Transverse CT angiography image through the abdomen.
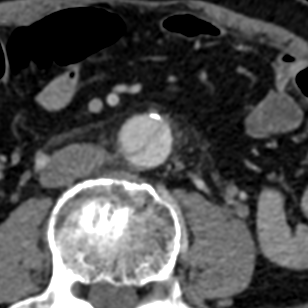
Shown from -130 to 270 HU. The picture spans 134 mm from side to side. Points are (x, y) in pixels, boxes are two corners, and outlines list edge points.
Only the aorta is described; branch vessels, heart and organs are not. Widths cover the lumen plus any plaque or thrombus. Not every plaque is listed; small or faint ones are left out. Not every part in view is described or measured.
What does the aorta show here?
[{"segment": "abdominal aorta", "location": "(122, 115)-(170, 165)", "finding": "dissection, with two lumens", "size": "diameter about 22 mm", "true lumen": "(138, 132), on the right anterior side, about 140 HU", "false lumen": "(157, 149), on the left posterior side, about 150 HU"}]